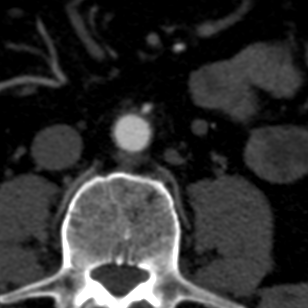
Transverse CT angiogram image through the abdomen.
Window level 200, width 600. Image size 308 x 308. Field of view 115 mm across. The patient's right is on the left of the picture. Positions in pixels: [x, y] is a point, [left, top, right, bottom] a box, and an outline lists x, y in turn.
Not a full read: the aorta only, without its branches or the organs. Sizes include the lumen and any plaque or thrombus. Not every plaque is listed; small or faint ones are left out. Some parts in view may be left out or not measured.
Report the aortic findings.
Abdominal aorta [112, 111, 152, 151]: not aneurysmal, dissected or narrowed, 16 x 15 mm. Contrast-filled lumen: outline [125, 115, 139, 116, 147, 124, 149, 138, 139, 150, 128, 151, 116, 140, 114, 129, 118, 120].